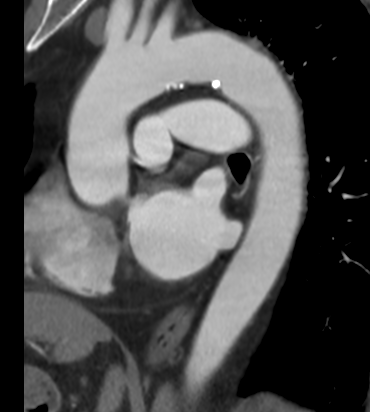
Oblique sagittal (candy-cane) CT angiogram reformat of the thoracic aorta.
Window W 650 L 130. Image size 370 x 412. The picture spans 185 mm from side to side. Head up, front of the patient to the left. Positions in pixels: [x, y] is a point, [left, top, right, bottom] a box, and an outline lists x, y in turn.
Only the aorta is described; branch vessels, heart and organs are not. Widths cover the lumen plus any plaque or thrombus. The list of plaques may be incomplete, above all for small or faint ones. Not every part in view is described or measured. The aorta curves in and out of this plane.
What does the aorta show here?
[{"segment": "aorta from the ascending part to the descending thoracic part", "location": "outline [198, 32, 226, 34, 277, 70, 296, 109, 301, 193, 289, 248, 271, 285, 222, 358, 191, 387, 195, 342, 256, 210, 266, 152, 260, 126, 219, 86, 184, 81, 182, 88, 161, 91, 127, 114, 126, 186, 73, 186, 67, 154, 71, 113, 106, 44]", "finding": "not aneurysmal, dissected or narrowed", "size": "greatest width here about 32 mm", "wall calcification": "[216, 83]"}]